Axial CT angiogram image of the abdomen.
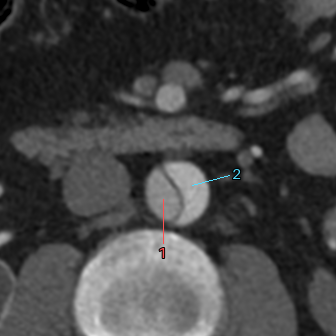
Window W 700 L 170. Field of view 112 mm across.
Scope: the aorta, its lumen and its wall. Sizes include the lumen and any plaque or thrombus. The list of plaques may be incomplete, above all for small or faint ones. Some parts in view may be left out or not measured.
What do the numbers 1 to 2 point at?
1. True lumen of the abdominal aorta.
2. False lumen of the abdominal aorta.
Dissection of the abdominal aorta.